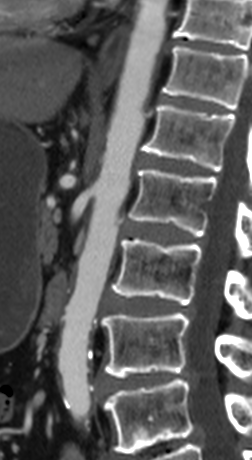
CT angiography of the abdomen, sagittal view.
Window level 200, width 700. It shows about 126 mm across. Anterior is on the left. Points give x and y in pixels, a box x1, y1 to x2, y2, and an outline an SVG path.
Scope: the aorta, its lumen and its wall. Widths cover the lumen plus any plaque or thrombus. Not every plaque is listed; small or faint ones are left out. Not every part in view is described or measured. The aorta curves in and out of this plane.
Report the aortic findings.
[{"segment": "aorta from the descending thoracic part to the abdominal part", "location": "outline M140 0H167L165 27L157 72L141 106L144 121L128 189L117 211L121 224L112 269L106 271L86 346L93 353L86 374L94 410L73 415L58 377L61 320L87 240L101 150Z", "finding": "single lumen, without aneurysm or stenosis", "size": "cut off-center by this plane", "non-calcified plaque or thrombus": "(x=74, y=280); (x=91, y=409); (x=155, y=69)", "calcified plaque": "(x=68, y=406); (x=90, y=355)"}]